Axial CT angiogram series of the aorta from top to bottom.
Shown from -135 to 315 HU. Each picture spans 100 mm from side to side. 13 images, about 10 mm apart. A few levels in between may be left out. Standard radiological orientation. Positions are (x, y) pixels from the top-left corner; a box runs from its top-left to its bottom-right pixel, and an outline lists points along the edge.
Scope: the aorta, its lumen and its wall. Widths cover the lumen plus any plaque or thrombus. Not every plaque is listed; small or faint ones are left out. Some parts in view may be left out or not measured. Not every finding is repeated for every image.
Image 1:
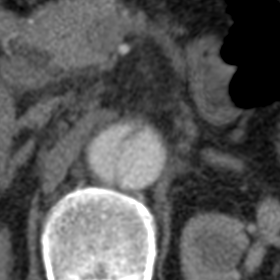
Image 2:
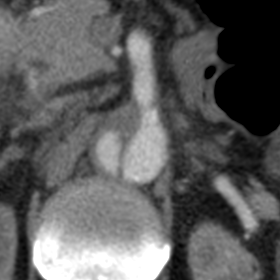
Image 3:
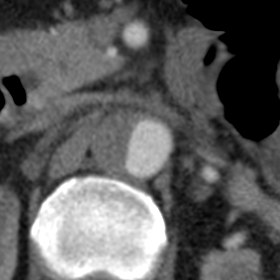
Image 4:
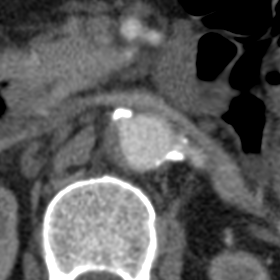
Image 4. Aorta outline (132, 115) (160, 118) (170, 134) (181, 143) (181, 153) (175, 159) (140, 170) (119, 166) (107, 153) (105, 136) (115, 120): dissected, with a true and a false lumen, measuring 27 by 20 mm. True lumen: (143, 140). False lumen: (113, 144), along the right wall, about 50 HU. Calcified plaque: (170, 155), on the left posterior side.
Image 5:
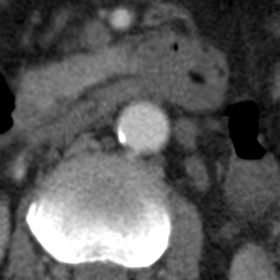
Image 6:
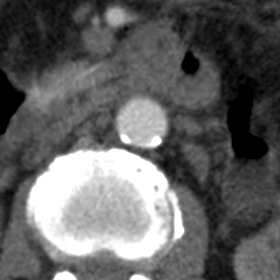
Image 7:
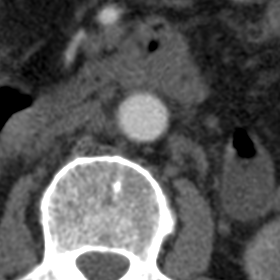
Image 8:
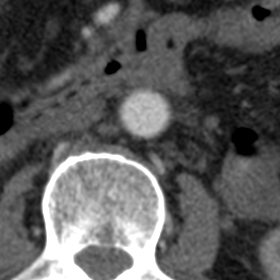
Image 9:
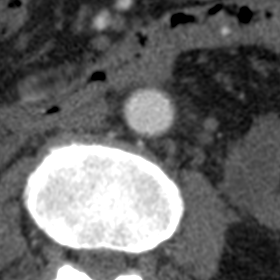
Image 8. Abdominal aorta outline (140, 92) (157, 94) (166, 105) (166, 119) (151, 134) (133, 132) (124, 119) (126, 102): not aneurysmal, dissected or narrowed, diameter about 15 mm.
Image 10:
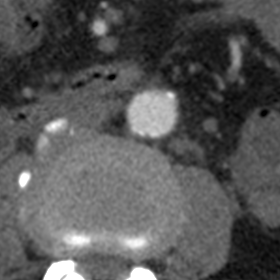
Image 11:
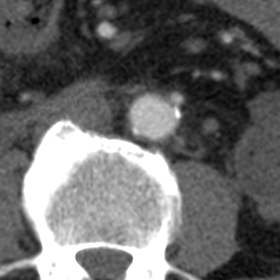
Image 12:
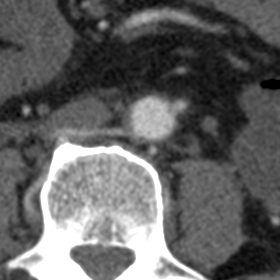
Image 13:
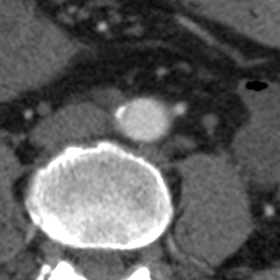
Image 10. Abdominal aorta outline (159, 88) (167, 88) (174, 98) (174, 121) (170, 128) (159, 136) (133, 132) (130, 129) (130, 105) (139, 94) (155, 92): single lumen, without aneurysm or stenosis, measuring 19 by 16 mm.
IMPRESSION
Dissection of the aorta, seen from images 1 to 4, widest on image 1 (short axis about 25 mm). Calcified plaque.